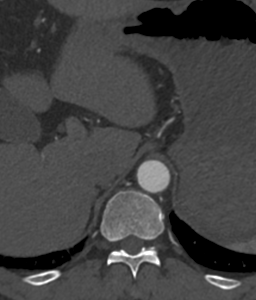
Axial CT angiography image of the aorta.
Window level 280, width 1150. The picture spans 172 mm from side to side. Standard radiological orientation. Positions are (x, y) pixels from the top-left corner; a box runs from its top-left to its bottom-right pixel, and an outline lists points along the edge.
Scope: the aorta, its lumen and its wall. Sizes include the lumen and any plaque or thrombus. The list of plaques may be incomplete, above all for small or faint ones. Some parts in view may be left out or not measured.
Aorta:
Aorta (137, 160)-(169, 192): not aneurysmal, dissected or narrowed, about 22 mm across. Contrast-filled lumen: near 440 HU.
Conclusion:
No aneurysm, dissection or stenosis here.